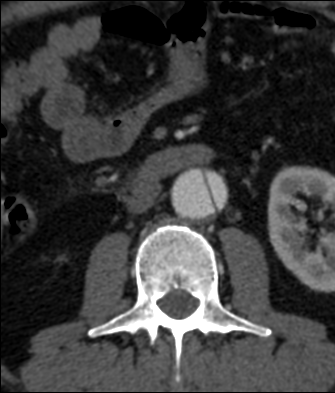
CT angiogram of the abdomen, axial slice.
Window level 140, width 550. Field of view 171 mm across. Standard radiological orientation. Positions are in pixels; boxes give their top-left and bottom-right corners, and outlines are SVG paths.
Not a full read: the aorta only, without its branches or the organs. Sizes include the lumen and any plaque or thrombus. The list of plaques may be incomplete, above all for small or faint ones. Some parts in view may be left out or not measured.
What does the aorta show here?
Abdominal aorta: x1=173 y1=169 x2=226 y2=223
- finding: dissection
- size: 28 x 28 mm
- true lumen: outline M207 172H214L219 176L226 188V200L220 209L216 206L212 191L207 184Z, along the left wall
- false lumen: (x=191, y=197), on the right side, near 210 HU
- non-calcified wall material: (x=207, y=219), along the posterior wall